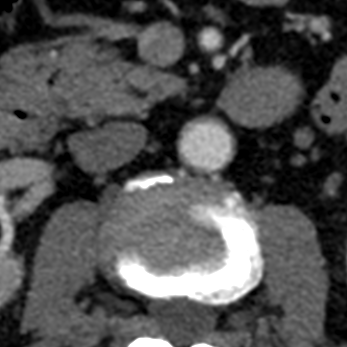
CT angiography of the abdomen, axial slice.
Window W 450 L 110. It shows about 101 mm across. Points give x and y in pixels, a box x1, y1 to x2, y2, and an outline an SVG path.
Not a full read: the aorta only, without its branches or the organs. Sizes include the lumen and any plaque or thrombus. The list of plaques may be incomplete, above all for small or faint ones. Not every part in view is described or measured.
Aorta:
Abdominal aorta x1=174 y1=116 x2=240 y2=172: not aneurysmal, dissected or narrowed, 19 x 17 mm. Contrast-filled lumen: (x=206, y=145), about 210 HU. Non-calcified wall material: (x=234, y=146).
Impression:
No aneurysm, dissection or stenosis here. Atherosclerosis, with non-calcified plaque or thrombus.